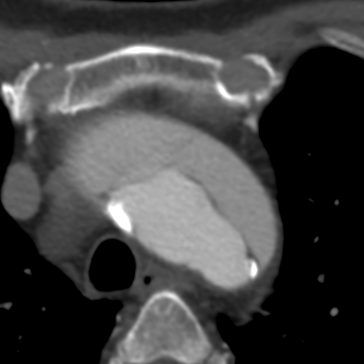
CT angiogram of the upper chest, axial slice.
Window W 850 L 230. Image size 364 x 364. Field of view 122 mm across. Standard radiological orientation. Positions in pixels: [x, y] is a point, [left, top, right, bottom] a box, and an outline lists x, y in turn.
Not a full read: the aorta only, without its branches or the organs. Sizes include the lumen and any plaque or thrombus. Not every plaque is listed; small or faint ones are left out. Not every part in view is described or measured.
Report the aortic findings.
Aortic arch: [68, 113, 274, 287]
- finding: dissected, with a true and a false lumen
- size: cut lengthwise, about 42 mm wide
- true lumen: [174, 214]
- false lumen: [146, 142], about 280 HU
- wall calcification: [118, 216]; [254, 270]